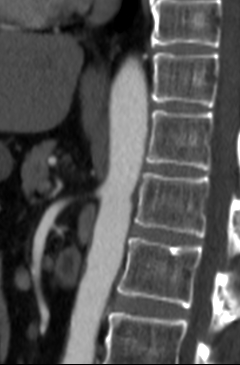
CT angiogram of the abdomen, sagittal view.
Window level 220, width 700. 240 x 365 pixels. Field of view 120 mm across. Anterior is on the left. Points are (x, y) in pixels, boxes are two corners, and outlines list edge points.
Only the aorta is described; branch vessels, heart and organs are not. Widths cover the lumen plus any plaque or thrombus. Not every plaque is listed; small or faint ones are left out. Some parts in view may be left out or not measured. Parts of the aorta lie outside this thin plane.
Aorta:
Aorta from the diaphragm to the abdominal part outline (128, 60) (137, 61) (145, 81) (147, 100) (146, 137) (138, 179) (130, 195) (130, 221) (119, 267) (96, 331) (92, 363) (61, 363) (66, 355) (71, 331) (69, 323) (87, 268) (100, 209) (99, 190) (109, 169) (112, 85): not aneurysmal, dissected or narrowed, up to about 20 mm wide on this picture.
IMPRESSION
No aneurysm, dissection or stenosis here.